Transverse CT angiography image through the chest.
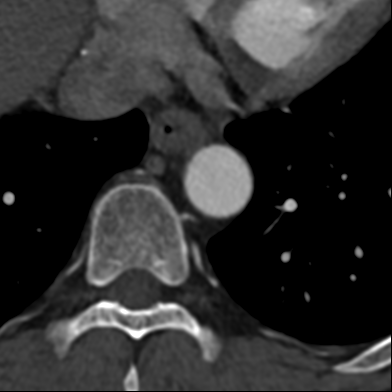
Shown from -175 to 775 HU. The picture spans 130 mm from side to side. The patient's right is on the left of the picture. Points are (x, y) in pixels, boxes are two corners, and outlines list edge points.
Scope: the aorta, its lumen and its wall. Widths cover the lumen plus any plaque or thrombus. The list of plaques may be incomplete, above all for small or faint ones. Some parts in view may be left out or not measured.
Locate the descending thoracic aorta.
Outline (212, 144) (231, 148) (250, 173) (250, 193) (244, 205) (227, 216) (205, 214) (191, 202) (185, 188) (187, 165) (202, 148).
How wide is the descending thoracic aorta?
Measuring 24 by 22 mm.
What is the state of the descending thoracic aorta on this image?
Single lumen, without aneurysm or stenosis.
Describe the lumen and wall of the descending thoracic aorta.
Lumen: about 420 HU.